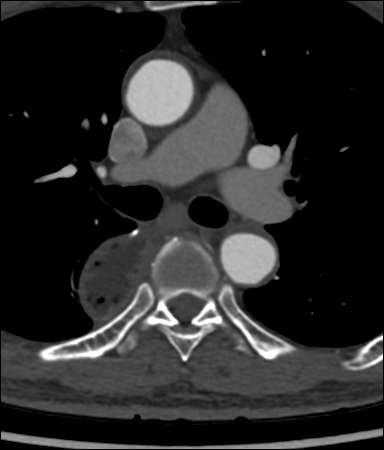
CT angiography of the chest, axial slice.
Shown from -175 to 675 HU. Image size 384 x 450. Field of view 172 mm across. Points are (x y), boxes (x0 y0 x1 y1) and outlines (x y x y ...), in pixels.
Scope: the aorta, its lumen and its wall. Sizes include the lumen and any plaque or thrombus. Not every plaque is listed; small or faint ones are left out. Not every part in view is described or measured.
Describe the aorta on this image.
Ascending aorta: (126 60 192 125)
- finding: not aneurysmal, dissected or narrowed
- size: about 29 mm across
Descending aorta: (221 234 275 282)
- finding: not aneurysmal, dissected or narrowed
- size: diameter about 23 mm
- lumen: near 420 HU